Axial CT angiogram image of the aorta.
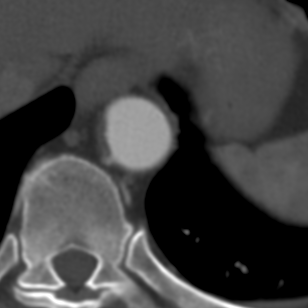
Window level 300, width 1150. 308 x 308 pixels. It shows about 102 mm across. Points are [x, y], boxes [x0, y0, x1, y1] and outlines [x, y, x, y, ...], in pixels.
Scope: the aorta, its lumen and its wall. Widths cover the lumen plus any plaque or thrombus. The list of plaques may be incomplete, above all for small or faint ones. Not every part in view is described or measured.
Aorta:
Aorta [92, 98, 170, 172]: single lumen, without aneurysm or stenosis, about 26 mm across. Contrast-filled lumen: near 440 HU. Non-calcified wall material: [100, 139], along the right wall.
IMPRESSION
No aneurysm, dissection or stenosis here. Atherosclerosis, with non-calcified plaque or thrombus.